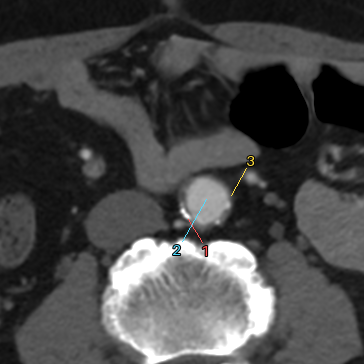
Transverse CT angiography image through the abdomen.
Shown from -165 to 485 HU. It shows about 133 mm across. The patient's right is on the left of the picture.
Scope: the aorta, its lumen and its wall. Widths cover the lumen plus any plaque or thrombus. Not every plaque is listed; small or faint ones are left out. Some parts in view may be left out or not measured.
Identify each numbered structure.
1. Wall calcification in the abdominal aorta.
2. Patent lumen of the abdominal aorta.
3. Non-calcified plaque or thrombus in the abdominal aorta.
No aneurysm, dissection or stenosis here. Atherosclerosis, with calcified plaque and non-calcified plaque or thrombus.